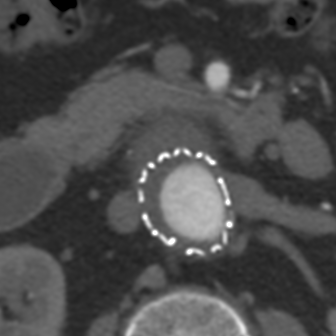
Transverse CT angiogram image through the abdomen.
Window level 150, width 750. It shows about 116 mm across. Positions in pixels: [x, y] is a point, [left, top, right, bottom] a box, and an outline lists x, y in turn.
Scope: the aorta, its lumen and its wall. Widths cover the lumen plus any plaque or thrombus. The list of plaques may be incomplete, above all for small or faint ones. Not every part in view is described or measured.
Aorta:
Abdominal aorta outline [155, 112, 189, 114, 205, 122, 214, 137, 228, 186, 228, 206, 224, 211, 222, 237, 210, 249, 179, 249, 139, 209, 138, 185, 130, 167, 130, 149, 139, 123]: aneurysmal, about 32 mm wide, cut at a slant. Lumen: [189, 201], on the left posterior side. Non-calcified wall material: [164, 132], along the right anterior wall. A stent is in place; its struts show as bright spots around the lumen.
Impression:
Aneurysm of the abdominal aorta. Non-calcified plaque or thrombus.